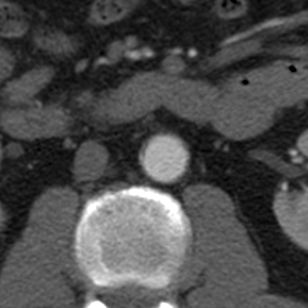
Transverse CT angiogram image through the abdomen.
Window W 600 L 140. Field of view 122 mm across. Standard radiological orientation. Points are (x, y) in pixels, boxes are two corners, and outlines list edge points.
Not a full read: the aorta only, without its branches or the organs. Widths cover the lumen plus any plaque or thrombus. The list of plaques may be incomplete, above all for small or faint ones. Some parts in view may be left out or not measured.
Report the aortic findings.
Abdominal aorta outline (152, 134) (166, 134) (185, 151) (183, 170) (171, 179) (149, 179) (138, 166) (138, 148): not aneurysmal, dissected or narrowed, about 19 mm across. Contrast-filled lumen: outline (164, 136) (174, 139) (185, 151) (183, 170) (168, 180) (156, 179) (142, 164) (149, 144) (155, 138). Non-calcified wall material: (144, 145), on the right anterior side.